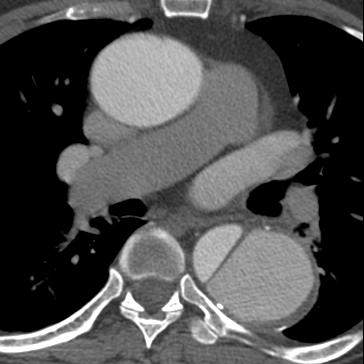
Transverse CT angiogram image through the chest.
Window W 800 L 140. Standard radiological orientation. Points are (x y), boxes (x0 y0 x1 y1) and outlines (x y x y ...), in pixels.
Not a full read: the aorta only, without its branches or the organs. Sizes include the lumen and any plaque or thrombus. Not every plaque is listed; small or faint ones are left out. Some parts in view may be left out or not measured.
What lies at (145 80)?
Contrast-filled lumen of the ascending aorta.
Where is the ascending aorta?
Outline (133 34 171 38 190 49 201 61 204 69 204 77 193 104 175 117 150 127 137 127 107 115 92 92 92 70 96 58 111 43).
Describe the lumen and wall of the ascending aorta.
Contrast-filled lumen: about 300 HU.
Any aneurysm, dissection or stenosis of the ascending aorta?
No dissection or stenosis seen.
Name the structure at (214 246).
True lumen of the descending aorta.
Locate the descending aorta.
Outline (232 223 246 231 264 226 285 231 294 236 312 258 315 269 312 294 294 316 285 320 280 332 269 324 250 321 218 308 195 273 192 255 198 240 210 229).
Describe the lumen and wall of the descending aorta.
True lumen: outline (232 223 239 225 242 230 218 268 221 270 218 279 208 291 194 270 192 255 195 246 210 229), along the right anterior wall. False lumen: outline (257 228 263 229 266 233 274 231 296 239 306 251 314 276 309 293 296 310 275 321 257 322 234 315 221 303 216 302 210 294 219 279 222 267 232 252 247 234), near 220 HU. Wall calcification: (220 306), on the right posterior side; (280 329), along the left posterior wall.
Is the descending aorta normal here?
Dissection, with two lumens.